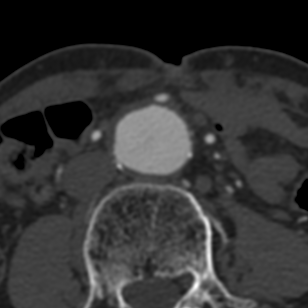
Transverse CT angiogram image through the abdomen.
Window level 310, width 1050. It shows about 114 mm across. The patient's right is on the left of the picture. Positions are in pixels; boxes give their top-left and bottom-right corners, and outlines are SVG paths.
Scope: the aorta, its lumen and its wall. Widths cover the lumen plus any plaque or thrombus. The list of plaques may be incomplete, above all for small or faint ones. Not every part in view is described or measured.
Aorta:
Abdominal aorta x1=108 y1=98 x2=195 y2=176: aneurysm, about 31 mm across. Lumen: (x=152, y=140), about 380 HU. Non-calcified plaque or thrombus: outline M144 98H166L179 104L192 119L195 142H191V133L179 115L166 106L150 104L121 118L114 129V144L109 148L108 129L113 117L125 105Z, along the anterior wall, near 40 HU.
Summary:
Aneurysm of the abdominal aorta. Non-calcified plaque or thrombus.